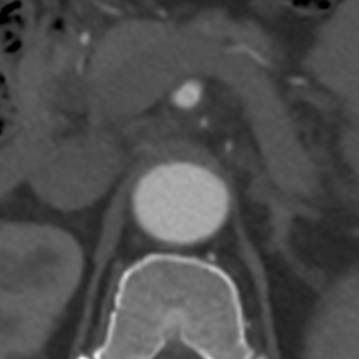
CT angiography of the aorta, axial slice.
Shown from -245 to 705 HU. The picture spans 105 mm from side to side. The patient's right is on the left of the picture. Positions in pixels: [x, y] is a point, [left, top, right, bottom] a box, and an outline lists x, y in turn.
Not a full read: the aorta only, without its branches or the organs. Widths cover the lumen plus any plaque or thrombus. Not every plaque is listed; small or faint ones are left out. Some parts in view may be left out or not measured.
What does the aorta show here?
Aorta: [135, 163, 226, 242]
- finding: no aneurysm, dissection or stenosis
- size: diameter about 25 mm